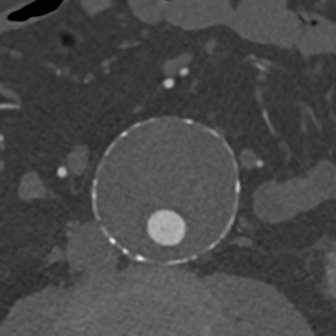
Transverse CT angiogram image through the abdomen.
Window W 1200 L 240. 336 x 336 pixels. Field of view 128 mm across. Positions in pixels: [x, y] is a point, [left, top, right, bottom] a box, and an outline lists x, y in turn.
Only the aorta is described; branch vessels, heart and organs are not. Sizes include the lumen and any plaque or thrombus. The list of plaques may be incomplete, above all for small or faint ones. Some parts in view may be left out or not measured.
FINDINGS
Abdominal aorta outline [159, 119, 187, 119, 214, 130, 239, 175, 239, 199, 225, 232, 210, 249, 204, 249, 195, 259, 185, 263, 169, 263, 163, 258, 138, 261, 123, 254, 102, 233, 92, 201, 93, 183, 99, 176, 99, 160, 107, 146, 135, 126]: aneurysm, diameter about 56 mm. Patent lumen: outline [157, 211, 171, 211, 184, 222, 184, 234, 178, 242, 157, 242, 150, 235, 148, 220], on the posterior side. Non-calcified wall material: [170, 168], near 50 HU. Calcified plaque: [140, 258], on the right posterior side.
Summary:
Aneurysm of the abdominal aorta. Calcified plaque and non-calcified plaque or thrombus.